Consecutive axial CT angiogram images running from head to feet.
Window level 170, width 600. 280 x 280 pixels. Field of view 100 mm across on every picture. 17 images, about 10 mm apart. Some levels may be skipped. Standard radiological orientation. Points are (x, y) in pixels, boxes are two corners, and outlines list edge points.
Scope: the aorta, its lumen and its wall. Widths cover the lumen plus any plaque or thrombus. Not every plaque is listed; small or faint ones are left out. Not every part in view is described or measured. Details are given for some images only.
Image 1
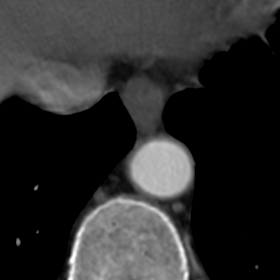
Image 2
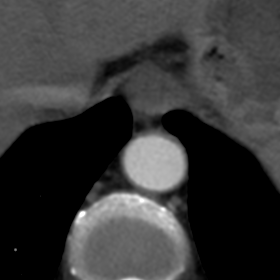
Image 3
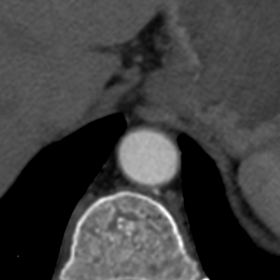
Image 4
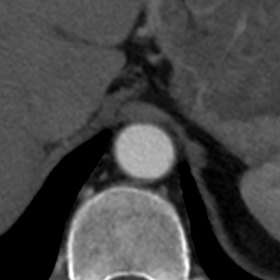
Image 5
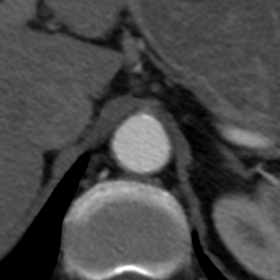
Image 5. Aorta outline (127, 121) (157, 125) (163, 131) (167, 138) (167, 152) (158, 167) (137, 171) (117, 157) (114, 140): not aneurysmal, dissected or narrowed, about 19 mm across.
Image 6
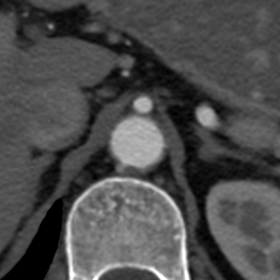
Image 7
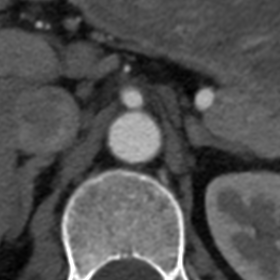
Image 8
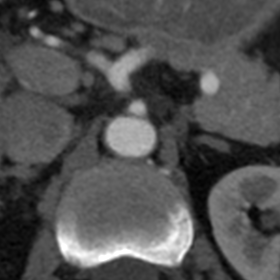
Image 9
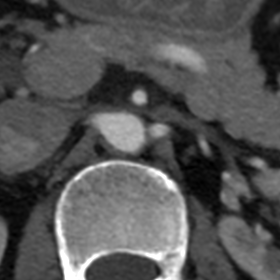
Image 8. Abdominal aorta outline (118, 117) (144, 121) (152, 129) (154, 141) (146, 152) (122, 154) (110, 144) (108, 129): not aneurysmal, dissected or narrowed, about 14 mm wide, cut at a slant.
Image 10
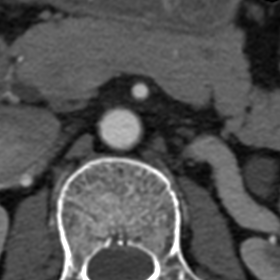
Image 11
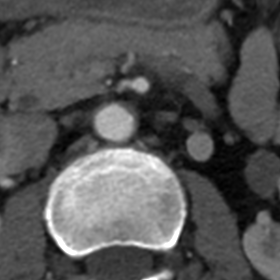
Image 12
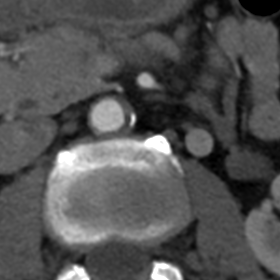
Image 10. Abdominal aorta outline (114, 112) (128, 112) (137, 123) (137, 135) (127, 145) (113, 145) (102, 136) (102, 122): no aneurysm, dissection or stenosis, diameter about 13 mm.
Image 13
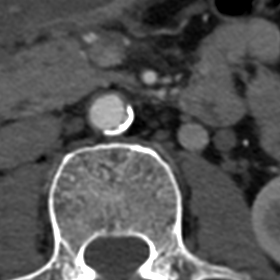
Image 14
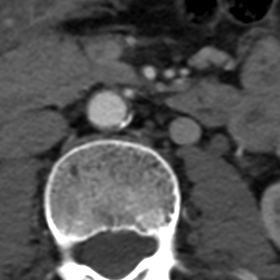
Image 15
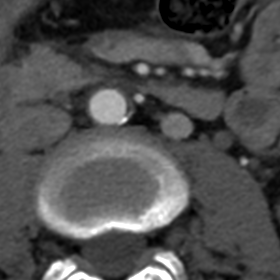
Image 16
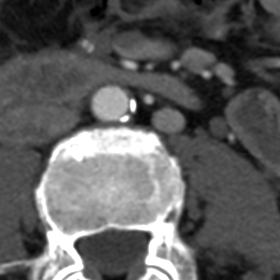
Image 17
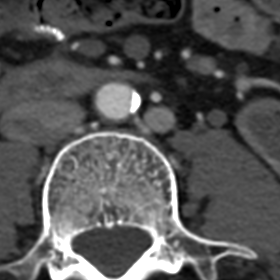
Image 15. Abdominal aorta outline (101, 91) (114, 91) (122, 97) (124, 118) (120, 122) (101, 122) (93, 116) (91, 99): no aneurysm, dissection or stenosis, diameter about 12 mm. Calcified plaque: (123, 119), along the left posterior wall.
Conclusion:
No aneurysm, dissection or stenosis on these images. Atherosclerosis, with aortic wall calcification.